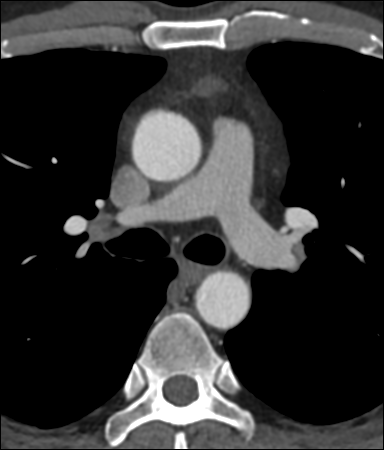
CT angiography of the chest, axial slice.
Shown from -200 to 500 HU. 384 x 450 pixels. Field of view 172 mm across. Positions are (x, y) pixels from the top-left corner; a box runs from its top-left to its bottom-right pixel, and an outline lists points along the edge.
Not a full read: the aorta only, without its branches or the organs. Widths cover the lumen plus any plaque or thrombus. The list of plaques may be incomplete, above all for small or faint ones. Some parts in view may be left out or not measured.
Aorta:
Ascending aorta (134, 113)-(200, 179): single lumen, without aneurysm or stenosis, 31 x 30 mm. Patent lumen: about 330 HU.
Descending thoracic aorta (197, 273)-(248, 326): not aneurysmal, dissected or narrowed, 24 x 23 mm.
Impression:
No aneurysm, dissection or stenosis here.